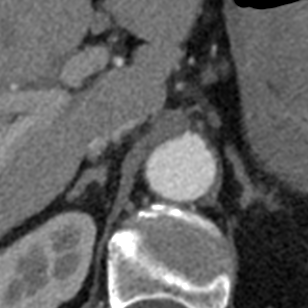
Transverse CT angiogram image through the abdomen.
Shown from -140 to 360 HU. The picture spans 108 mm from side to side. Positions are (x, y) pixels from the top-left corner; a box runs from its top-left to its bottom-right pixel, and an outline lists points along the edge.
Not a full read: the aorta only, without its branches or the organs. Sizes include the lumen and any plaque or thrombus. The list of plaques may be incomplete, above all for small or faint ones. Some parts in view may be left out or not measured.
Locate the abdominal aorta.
(146, 135)-(214, 201).
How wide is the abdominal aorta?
Measuring 25 by 23 mm.
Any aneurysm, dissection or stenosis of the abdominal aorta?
Not aneurysmal, dissected or narrowed.
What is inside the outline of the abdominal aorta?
Lumen: about 230 HU.